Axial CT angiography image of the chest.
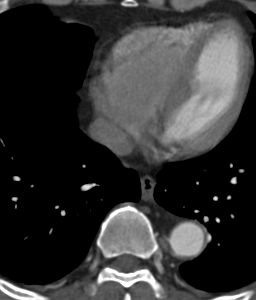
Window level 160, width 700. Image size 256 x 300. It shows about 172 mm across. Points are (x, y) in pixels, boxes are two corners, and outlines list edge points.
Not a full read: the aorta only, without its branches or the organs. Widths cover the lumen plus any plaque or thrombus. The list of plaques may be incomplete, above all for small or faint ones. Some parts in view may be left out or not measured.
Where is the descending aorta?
(171, 224)-(202, 254).
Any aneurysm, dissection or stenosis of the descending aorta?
Not aneurysmal, dissected or narrowed.
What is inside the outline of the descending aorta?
Contrast-filled lumen: near 290 HU.
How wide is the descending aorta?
22 x 21 mm.